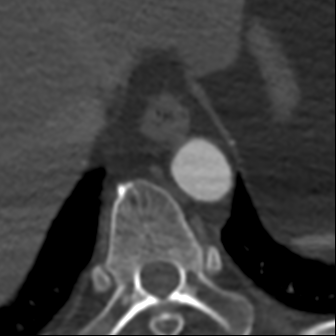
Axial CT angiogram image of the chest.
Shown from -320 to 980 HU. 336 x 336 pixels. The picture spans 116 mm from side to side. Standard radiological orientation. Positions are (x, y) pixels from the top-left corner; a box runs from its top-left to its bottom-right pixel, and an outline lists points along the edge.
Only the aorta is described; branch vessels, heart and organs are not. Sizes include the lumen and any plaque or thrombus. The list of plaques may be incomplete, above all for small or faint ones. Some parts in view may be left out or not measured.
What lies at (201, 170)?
Contrast-filled lumen of the descending thoracic aorta.
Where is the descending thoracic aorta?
(171, 140)-(230, 201).
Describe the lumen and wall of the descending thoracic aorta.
Contrast-filled lumen: near 500 HU.
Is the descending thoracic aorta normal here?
Single lumen, without aneurysm or stenosis.
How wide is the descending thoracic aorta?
22 x 19 mm.